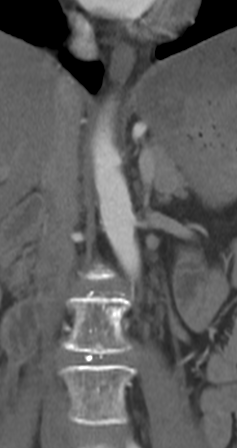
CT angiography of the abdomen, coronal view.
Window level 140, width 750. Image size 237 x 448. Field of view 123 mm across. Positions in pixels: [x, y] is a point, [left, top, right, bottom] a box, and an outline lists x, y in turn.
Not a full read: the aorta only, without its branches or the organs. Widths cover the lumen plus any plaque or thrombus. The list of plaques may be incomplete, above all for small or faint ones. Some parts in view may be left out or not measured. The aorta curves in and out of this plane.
Aorta:
Abdominal aorta outline [98, 131, 109, 131, 111, 145, 119, 156, 120, 162, 117, 168, 129, 198, 132, 237, 137, 252, 135, 275, 126, 270, 108, 236, 101, 215, 101, 200, 96, 187, 96, 164, 93, 150]: no aneurysm, dissection or stenosis, cut off-center by this plane.
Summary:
No aneurysm, dissection or stenosis here.